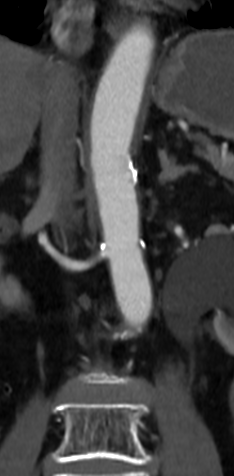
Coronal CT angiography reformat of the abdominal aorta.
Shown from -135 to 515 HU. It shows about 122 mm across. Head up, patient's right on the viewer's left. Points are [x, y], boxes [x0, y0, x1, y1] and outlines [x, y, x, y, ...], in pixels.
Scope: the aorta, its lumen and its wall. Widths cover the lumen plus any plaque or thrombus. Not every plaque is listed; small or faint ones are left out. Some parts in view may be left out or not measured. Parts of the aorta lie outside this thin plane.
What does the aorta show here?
Aorta from the diaphragm to the abdominal part: [91, 32, 150, 324]
- finding: not aneurysmal, dissected or narrowed
- size: up to about 21 mm wide on this picture
- non-calcified wall material: [94, 190]; outline [93, 196, 99, 198, 97, 209, 91, 206]
- wall calcification: [103, 246]; [134, 173]; [142, 243]